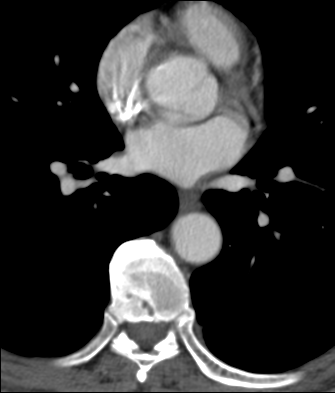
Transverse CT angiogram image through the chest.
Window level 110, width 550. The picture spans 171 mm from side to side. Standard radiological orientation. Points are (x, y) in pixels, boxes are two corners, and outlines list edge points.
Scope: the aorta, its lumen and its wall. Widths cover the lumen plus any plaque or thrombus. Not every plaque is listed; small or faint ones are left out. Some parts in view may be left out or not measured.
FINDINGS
Descending thoracic aorta (173, 214)-(219, 261): no aneurysm, dissection or stenosis, measuring 26 by 24 mm.
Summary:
No aneurysm, dissection or stenosis here.